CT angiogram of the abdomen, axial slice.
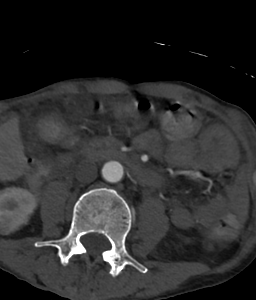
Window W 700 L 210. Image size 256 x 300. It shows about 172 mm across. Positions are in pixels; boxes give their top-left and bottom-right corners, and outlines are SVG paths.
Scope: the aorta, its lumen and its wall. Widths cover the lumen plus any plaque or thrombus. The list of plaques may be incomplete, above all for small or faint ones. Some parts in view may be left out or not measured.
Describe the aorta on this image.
Abdominal aorta x1=102 y1=162 x2=122 y2=181: not aneurysmal, dissected or narrowed, 14 x 13 mm. Contrast-filled lumen: about 300 HU.